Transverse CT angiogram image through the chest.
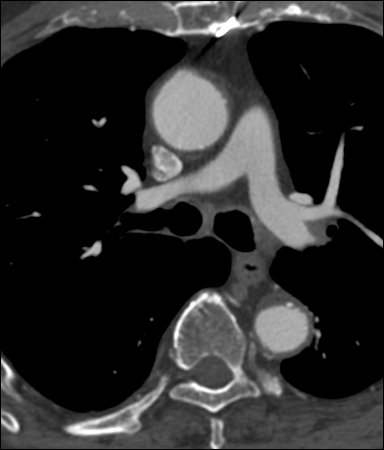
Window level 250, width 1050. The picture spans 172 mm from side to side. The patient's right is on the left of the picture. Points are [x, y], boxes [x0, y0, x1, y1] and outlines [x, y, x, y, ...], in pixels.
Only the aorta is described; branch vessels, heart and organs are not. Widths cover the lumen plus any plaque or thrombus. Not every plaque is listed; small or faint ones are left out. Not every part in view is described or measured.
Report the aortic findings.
Ascending aorta [155, 72, 227, 149]: single lumen, without aneurysm or stenosis, about 33 mm across. Lumen: about 420 HU.
Descending thoracic aorta [254, 296, 311, 356]: no aneurysm, dissection or stenosis, about 26 mm across. Lumen: outline [280, 307, 297, 309, 305, 317, 306, 334, 303, 340, 287, 350, 273, 350, 257, 332, 257, 319, 261, 312], about 420 HU. Non-calcified plaque or thrombus: outline [254, 333, 257, 333, 273, 351, 293, 350, 297, 345, 301, 345, 301, 348, 287, 356, 273, 356, 257, 344], on the posterior side; outline [274, 296, 288, 297, 289, 300, 285, 305, 259, 311, 260, 306], along the anterior wall.